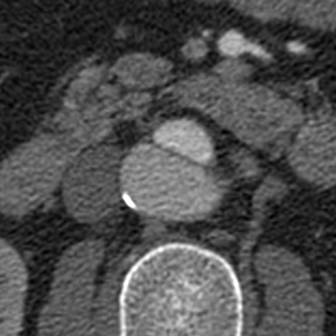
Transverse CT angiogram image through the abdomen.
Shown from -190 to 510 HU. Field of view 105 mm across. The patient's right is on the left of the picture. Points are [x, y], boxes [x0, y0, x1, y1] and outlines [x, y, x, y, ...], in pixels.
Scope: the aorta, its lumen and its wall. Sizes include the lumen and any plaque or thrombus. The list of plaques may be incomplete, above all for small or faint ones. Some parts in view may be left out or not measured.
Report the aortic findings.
[{"segment": "abdominal aorta", "location": "[117, 116, 230, 229]", "finding": "dissection", "size": "diameter about 35 mm", "true lumen": "outline [183, 118, 191, 120, 209, 138, 211, 154, 204, 165, 169, 147, 163, 149, 155, 140, 154, 132, 161, 125], on the anterior side, near 260 HU", "false lumen": "[179, 187], about 190 HU", "non-calcified plaque or thrombus": "outline [157, 118, 166, 121, 153, 132, 153, 142, 139, 143, 132, 148, 132, 154, 123, 156, 130, 136], on the right anterior side; outline [140, 211, 165, 219, 181, 219, 183, 215, 198, 219, 200, 213, 208, 216, 191, 227, 165, 229, 157, 227, 154, 220, 150, 223, 143, 220], along the posterior wall; outline [207, 129, 213, 131, 228, 155, 230, 182, 224, 194, 218, 192, 218, 185, 203, 170, 214, 149], along the left wall", "wall calcification": "[129, 202], on the right posterior side"}]